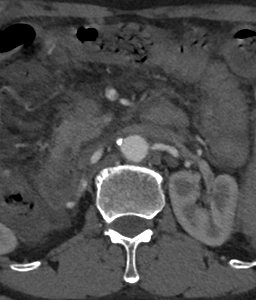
Transverse CT angiography image through the abdomen.
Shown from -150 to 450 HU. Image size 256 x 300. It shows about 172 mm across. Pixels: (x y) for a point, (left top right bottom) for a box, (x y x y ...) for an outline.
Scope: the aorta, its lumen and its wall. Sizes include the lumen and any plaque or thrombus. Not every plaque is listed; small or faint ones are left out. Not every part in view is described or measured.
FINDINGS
Abdominal aorta (117 135 150 161): no aneurysm, dissection or stenosis, 22 x 18 mm. Lumen: outline (135 135 142 138 147 145 146 153 138 161 127 158 120 147 123 139), about 240 HU. Wall calcification: (119 142), along the right wall.
Conclusion:
No aneurysm, dissection or stenosis here. Atherosclerosis, with calcified plaque.